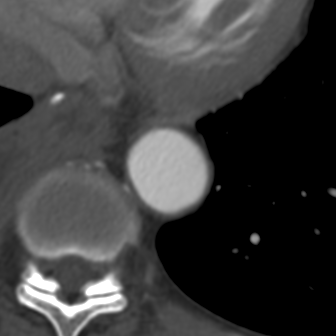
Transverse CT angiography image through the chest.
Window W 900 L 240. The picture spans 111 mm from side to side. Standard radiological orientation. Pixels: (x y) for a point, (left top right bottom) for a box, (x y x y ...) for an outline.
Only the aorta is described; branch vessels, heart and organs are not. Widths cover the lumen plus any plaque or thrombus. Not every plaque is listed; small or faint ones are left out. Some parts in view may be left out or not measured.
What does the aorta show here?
Descending aorta (128 128 206 211): no aneurysm, dissection or stenosis, about 26 mm across.